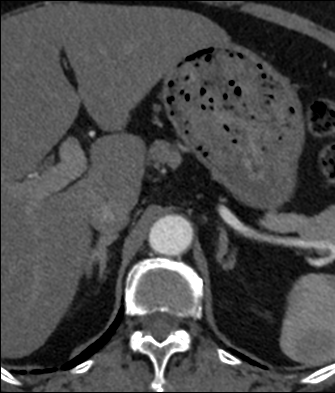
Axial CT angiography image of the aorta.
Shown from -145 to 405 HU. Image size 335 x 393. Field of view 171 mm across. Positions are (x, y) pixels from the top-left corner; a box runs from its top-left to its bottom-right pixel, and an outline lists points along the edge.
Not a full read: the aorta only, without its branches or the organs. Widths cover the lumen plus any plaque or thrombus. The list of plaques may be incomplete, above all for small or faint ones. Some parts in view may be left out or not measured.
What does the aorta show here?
Aorta outline (166, 215) (181, 216) (192, 228) (190, 243) (179, 254) (156, 252) (149, 242) (149, 232) (153, 224): not aneurysmal, dissected or narrowed, diameter about 22 mm. Patent lumen: near 270 HU.